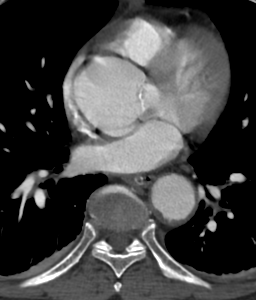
Transverse CT angiography image through the chest.
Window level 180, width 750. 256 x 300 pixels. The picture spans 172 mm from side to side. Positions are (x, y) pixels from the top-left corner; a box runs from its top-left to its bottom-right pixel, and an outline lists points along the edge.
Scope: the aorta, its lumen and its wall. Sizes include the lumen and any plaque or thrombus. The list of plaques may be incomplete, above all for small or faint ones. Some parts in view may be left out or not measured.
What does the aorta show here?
Descending thoracic aorta: (151, 175)-(195, 223)
- finding: mildly dilated
- size: measuring 33 by 30 mm
- non-calcified wall material: (158, 213), along the right posterior wall